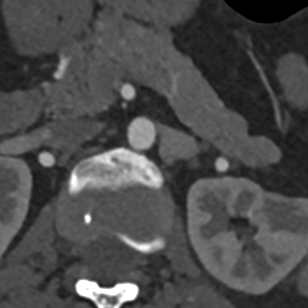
Axial CT angiogram image of the abdomen.
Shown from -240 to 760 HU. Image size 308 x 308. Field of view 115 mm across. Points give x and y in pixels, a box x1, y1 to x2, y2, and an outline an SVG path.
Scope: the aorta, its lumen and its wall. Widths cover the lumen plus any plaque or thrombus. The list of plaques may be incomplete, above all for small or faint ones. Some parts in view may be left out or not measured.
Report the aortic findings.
Abdominal aorta outline M136 120H146L153 127V138L143 148H137L129 140V127Z: not aneurysmal, dissected or narrowed, measuring 11 by 9 mm.